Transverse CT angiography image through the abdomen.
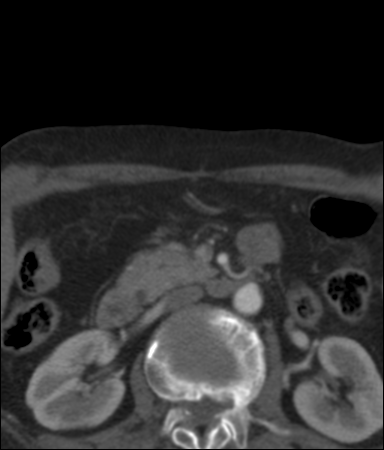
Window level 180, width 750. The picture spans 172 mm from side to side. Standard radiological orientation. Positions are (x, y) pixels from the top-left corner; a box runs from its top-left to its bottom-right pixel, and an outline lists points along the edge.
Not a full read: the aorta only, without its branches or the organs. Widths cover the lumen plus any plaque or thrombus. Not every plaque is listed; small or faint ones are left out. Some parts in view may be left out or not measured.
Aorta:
Abdominal aorta (236, 287)-(258, 311): no aneurysm, dissection or stenosis, 12 x 10 mm. Lumen: about 280 HU.
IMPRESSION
No aneurysm, dissection or stenosis here.